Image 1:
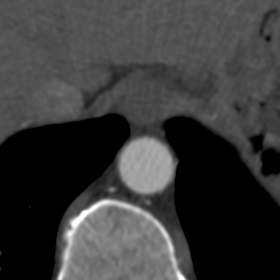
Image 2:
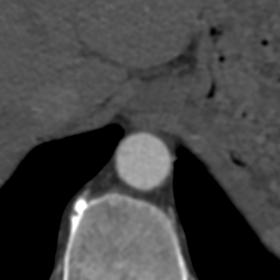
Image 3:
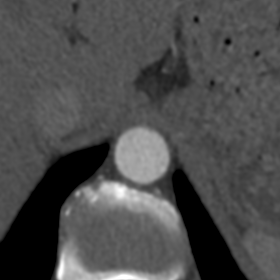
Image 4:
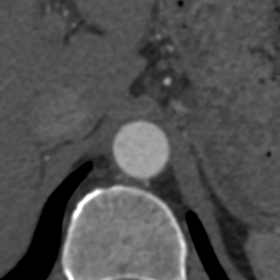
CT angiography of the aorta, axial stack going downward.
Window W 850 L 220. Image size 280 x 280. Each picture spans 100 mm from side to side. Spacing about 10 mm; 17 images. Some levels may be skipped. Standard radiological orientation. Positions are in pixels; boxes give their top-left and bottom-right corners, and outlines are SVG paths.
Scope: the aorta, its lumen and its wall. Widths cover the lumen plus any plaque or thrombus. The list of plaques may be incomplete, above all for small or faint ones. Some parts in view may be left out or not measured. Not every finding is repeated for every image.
Image 1. Aorta x1=120 y1=139 x2=172 y2=192: unremarkable, about 19 mm across.
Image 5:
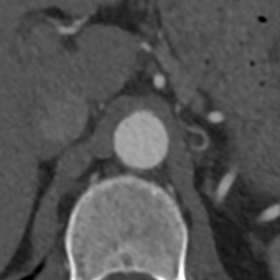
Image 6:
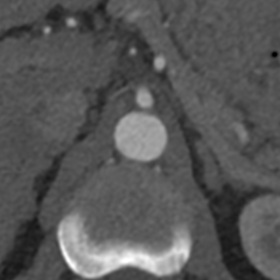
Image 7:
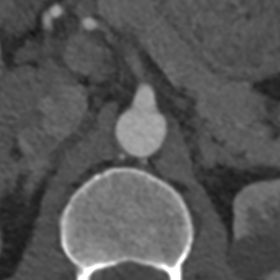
Image 7. Aorta x1=117 y1=100 x2=164 y2=155: normal, measuring 20 by 17 mm.
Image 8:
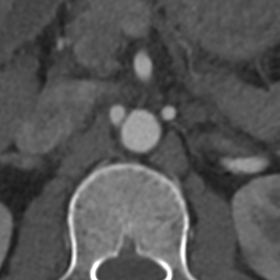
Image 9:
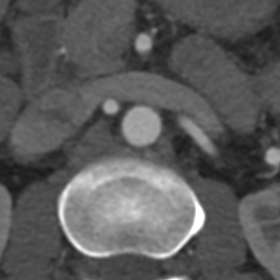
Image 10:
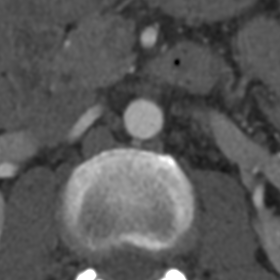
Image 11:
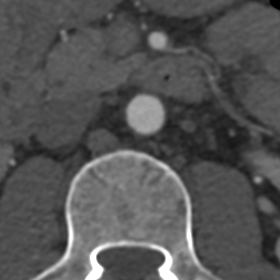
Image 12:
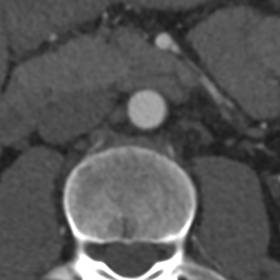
Image 12. Abdominal aorta x1=130 y1=90 x2=164 y2=127: normal, measuring 14 by 12 mm.
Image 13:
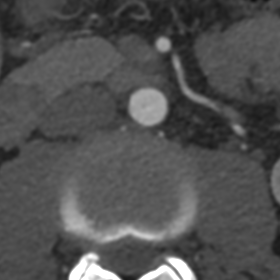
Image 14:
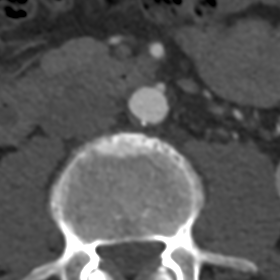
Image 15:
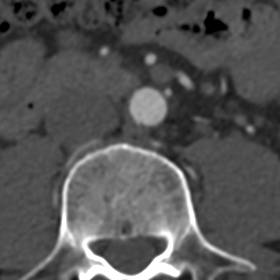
Image 13. Abdominal aorta x1=130 y1=88 x2=166 y2=125: normal, measuring 14 by 13 mm.
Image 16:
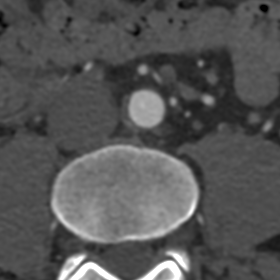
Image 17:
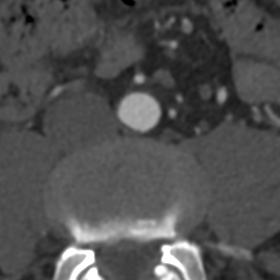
Image 17. Abdominal aorta x1=118 y1=94 x2=159 y2=129: unremarkable, 15 x 13 mm.
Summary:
No aneurysm, dissection or stenosis on these images.